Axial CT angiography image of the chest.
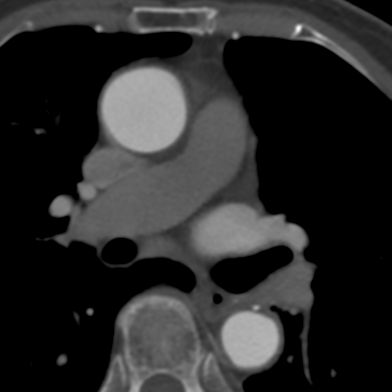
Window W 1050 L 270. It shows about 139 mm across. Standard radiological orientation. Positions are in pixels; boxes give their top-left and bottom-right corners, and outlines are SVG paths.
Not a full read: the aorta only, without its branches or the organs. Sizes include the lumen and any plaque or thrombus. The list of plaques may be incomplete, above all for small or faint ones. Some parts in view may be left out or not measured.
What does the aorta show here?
[{"segment": "proximal ascending aorta", "location": "outline M144 66L170 72L180 83L186 101V121L180 135L169 146L154 152H138L118 145L106 133L100 116V102L109 82L123 72Z", "finding": "single lumen, without aneurysm or stenosis", "size": "about 31 mm across"},
{"segment": "descending aorta", "location": "outline M247 306H255L278 327V350L259 367H238L223 352L221 329L225 321Z", "finding": "no aneurysm, dissection or stenosis", "size": "about 21 mm across"}]